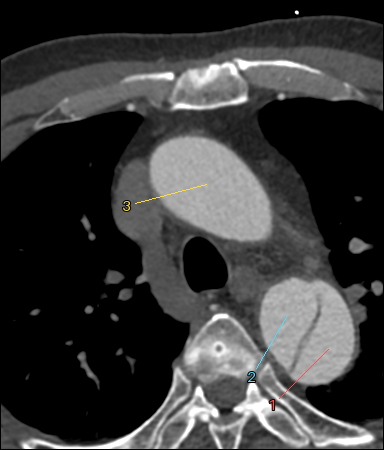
Transverse CT angiography image through the chest.
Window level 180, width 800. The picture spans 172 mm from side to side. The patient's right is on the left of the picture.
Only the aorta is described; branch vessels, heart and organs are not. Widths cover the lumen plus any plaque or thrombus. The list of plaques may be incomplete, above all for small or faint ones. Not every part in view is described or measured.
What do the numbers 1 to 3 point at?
1. False lumen of the descending thoracic aorta.
2. True lumen of the descending thoracic aorta.
3. Contrast-filled lumen of the ascending aorta.
Borderline calibre of the ascending aorta. Dissection of the descending thoracic aorta. The ascending aorta is spared here and on the rest of the scan: Stanford type B.